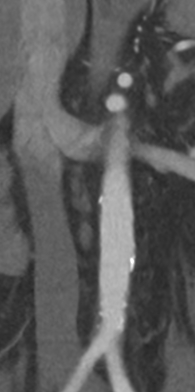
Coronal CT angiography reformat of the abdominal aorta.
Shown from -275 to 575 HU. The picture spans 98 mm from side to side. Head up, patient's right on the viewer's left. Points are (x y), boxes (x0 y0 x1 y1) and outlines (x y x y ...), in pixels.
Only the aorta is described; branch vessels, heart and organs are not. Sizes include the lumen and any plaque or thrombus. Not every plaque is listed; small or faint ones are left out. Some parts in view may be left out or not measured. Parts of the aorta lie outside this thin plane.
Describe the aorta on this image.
[{"segment": "abdominal aorta", "location": "outline (113 163 123 167 136 246 124 293 123 342 117 357 106 353 84 357 95 340 95 319 103 316 98 314 102 308 102 208 98 201)", "finding": "not aneurysmal, dissected or narrowed", "size": "greatest width here about 16 mm", "non-calcified wall material": "(96 332); (98 321); (119 342)", "calcified plaque": "(132 260)"}]